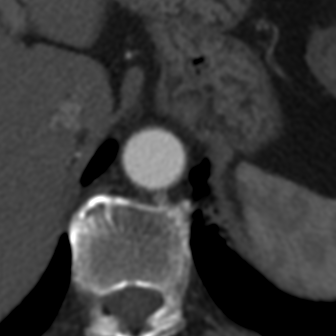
Axial CT angiogram image of the aorta.
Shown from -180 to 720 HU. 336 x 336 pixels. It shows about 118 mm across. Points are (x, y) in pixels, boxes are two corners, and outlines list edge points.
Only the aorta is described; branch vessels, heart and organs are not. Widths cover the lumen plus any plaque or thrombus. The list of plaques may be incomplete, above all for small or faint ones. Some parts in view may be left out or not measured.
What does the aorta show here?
Aorta: outline (141, 132) (165, 132) (177, 140) (182, 149) (182, 165) (171, 182) (163, 186) (147, 186) (139, 184) (128, 173) (124, 153) (128, 143)
- finding: single lumen, without aneurysm or stenosis
- size: diameter about 20 mm